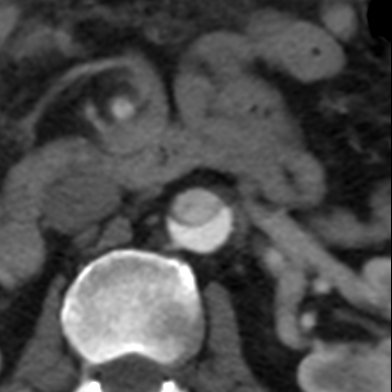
Axial CT angiography image of the aorta.
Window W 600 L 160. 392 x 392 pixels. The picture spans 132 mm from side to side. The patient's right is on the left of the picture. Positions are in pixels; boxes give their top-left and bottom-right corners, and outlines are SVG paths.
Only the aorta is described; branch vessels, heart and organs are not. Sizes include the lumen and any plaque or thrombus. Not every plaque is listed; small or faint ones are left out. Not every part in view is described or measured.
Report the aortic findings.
Aorta: x1=167 y1=192 x2=232 y2=252
- finding: dissected, with a true and a false lumen
- size: diameter about 21 mm
- true lumen: (x=196, y=207), along the anterior wall
- false lumen: (x=206, y=236), along the posterior wall, about 330 HU